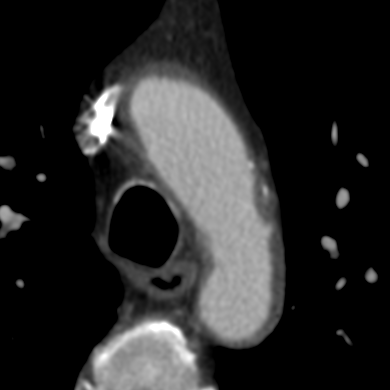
CT angiography of the upper chest, axial slice.
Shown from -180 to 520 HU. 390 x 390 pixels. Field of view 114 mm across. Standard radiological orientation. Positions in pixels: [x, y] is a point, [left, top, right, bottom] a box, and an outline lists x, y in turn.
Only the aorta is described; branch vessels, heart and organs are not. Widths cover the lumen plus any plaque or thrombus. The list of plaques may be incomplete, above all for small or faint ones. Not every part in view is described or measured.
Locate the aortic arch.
Outline [146, 60, 170, 60, 185, 66, 221, 100, 246, 155, 253, 161, 253, 194, 276, 214, 280, 223, 278, 311, 269, 327, 252, 339, 222, 337, 201, 316, 201, 294, 215, 269, 210, 239, 148, 157, 143, 140, 125, 125, 120, 115, 120, 86, 125, 76].
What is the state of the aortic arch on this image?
Not aneurysmal, dissected or narrowed.
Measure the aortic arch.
Seen along its length, about 25 mm in width.
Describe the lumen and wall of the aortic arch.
Patent lumen: about 270 HU. Non-calcified plaque or thrombus: [162, 69]; [270, 220].